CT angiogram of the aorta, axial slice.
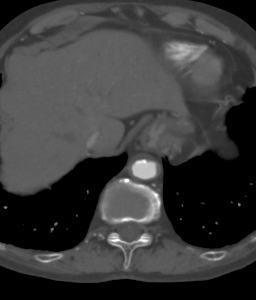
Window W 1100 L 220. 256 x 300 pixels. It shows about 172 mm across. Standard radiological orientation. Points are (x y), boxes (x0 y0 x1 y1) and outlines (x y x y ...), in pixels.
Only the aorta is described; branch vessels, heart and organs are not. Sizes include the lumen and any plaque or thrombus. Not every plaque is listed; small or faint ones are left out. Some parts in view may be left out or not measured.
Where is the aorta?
Outline (140 153 148 154 160 165 160 172 155 178 151 180 135 180 130 175 128 164).
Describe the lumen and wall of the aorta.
Contrast-filled lumen: outline (146 161 155 163 155 175 149 178 135 176 132 171 132 165 135 162 143 163). Non-calcified plaque or thrombus: (141 155), on the right anterior side; (158 166), on the left side. Wall calcification: (144 161), on the anterior side.
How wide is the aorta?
Measuring 22 by 19 mm.
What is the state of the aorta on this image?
Single lumen, without aneurysm or stenosis.